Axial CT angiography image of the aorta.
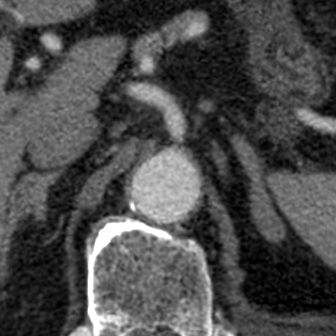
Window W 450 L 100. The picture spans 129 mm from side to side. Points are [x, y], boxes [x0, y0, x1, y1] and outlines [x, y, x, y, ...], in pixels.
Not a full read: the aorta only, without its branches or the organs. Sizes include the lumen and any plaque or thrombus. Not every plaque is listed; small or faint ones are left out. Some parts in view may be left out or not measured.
Aorta:
Aorta [129, 154, 199, 223]: wider than usual, measuring 28 by 25 mm. Contrast-filled lumen: about 190 HU.
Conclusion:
Mild dilatation of the aorta.